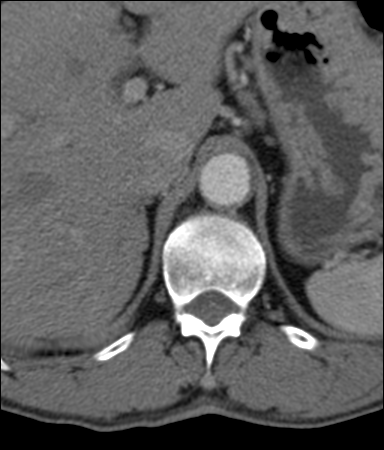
Axial CT angiogram image of the aorta.
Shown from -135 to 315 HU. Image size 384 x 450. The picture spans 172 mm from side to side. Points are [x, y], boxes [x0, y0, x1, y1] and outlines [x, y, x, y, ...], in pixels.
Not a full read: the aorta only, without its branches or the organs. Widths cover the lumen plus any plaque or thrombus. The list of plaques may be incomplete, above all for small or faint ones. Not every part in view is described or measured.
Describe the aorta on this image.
Aorta [201, 155, 248, 204]: no aneurysm, dissection or stenosis, 23 x 21 mm.